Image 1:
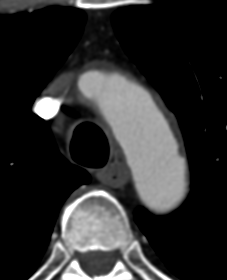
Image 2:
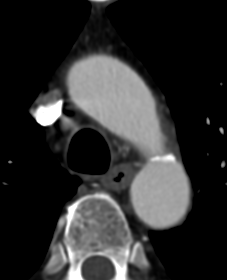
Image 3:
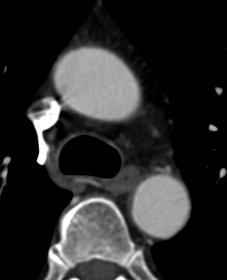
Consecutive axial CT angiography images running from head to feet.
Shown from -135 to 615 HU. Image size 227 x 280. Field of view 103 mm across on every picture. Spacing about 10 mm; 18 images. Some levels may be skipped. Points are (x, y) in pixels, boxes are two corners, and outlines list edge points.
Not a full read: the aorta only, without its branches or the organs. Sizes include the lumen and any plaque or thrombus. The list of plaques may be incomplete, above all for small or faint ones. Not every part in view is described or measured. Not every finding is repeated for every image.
Image 1. Aortic arch outline (91, 61) (107, 61) (117, 65) (132, 74) (142, 86) (154, 90) (179, 127) (182, 151) (186, 159) (186, 195) (170, 211) (155, 213) (140, 201) (133, 183) (128, 178) (127, 165) (112, 139) (108, 124) (75, 96) (77, 75): single lumen, without aneurysm or stenosis, seen along its length, about 29 mm in width. Non-calcified wall material: (100, 66); (175, 128).
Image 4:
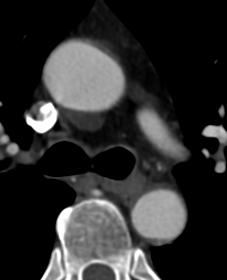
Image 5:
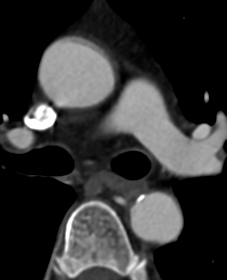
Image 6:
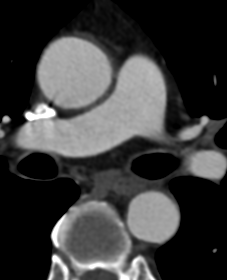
Image 6. Ascending aorta outline (62, 37) (77, 37) (92, 43) (110, 63) (110, 84) (101, 96) (84, 107) (64, 108) (56, 105) (43, 93) (37, 79) (38, 64) (44, 51): not aneurysmal, dissected or narrowed, 34 x 33 mm. Descending thoracic aorta outline (146, 192) (160, 192) (167, 196) (176, 205) (179, 214) (174, 232) (162, 242) (139, 239) (127, 226) (130, 202) (138, 194): single lumen, without aneurysm or stenosis, diameter about 24 mm.
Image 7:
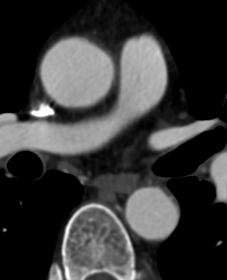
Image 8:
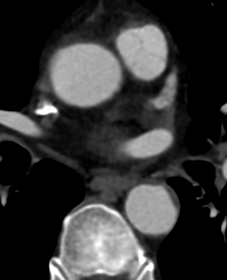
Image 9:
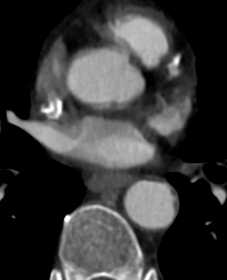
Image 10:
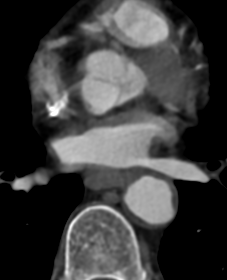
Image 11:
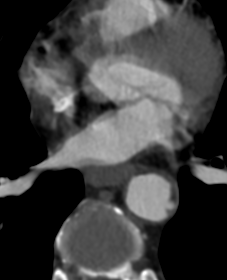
Image 9. Proximal ascending aorta outline (104, 47) (126, 49) (129, 52) (129, 63) (142, 77) (142, 90) (124, 105) (115, 102) (108, 107) (89, 104) (77, 98) (66, 87) (66, 73) (71, 62) (81, 52): not aneurysmal, dissected or narrowed, short axis about 28 mm (oblique cut). Descending thoracic aorta outline (137, 181) (156, 181) (166, 183) (170, 187) (174, 216) (167, 226) (140, 226) (128, 215) (124, 199) (128, 189): not aneurysmal, dissected or narrowed, measuring 24 by 21 mm.
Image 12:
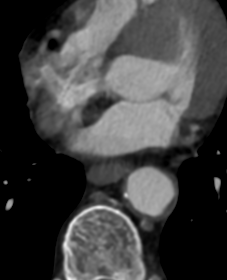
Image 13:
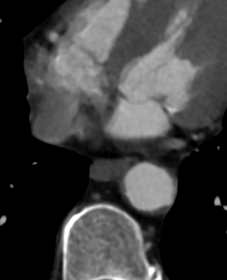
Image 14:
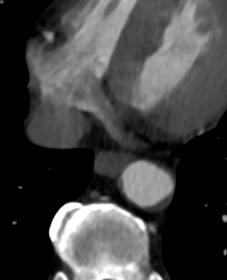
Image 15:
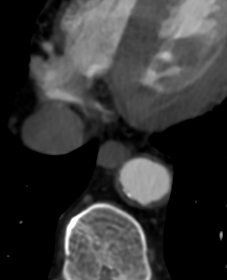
Image 14. Descending thoracic aorta outline (137, 161) (155, 165) (170, 176) (174, 192) (165, 207) (155, 211) (145, 210) (124, 192) (122, 173) (128, 165): no aneurysm, dissection or stenosis, about 20 mm wide, cut at a slant. Non-calcified wall material: (163, 203), on the left posterior side.
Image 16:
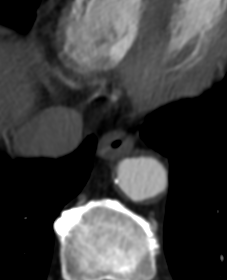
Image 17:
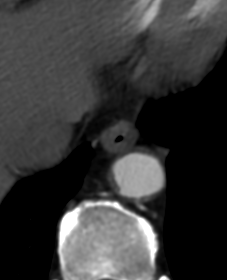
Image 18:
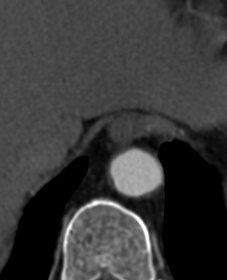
Image 17. Aorta outline (130, 153) (142, 153) (158, 161) (163, 172) (163, 185) (157, 191) (133, 198) (123, 195) (111, 185) (108, 177) (111, 163): no aneurysm, dissection or stenosis, about 20 mm wide, cut at a slant. Non-calcified wall material: (111, 176), on the right side.
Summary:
No aneurysm, dissection or stenosis on these images. Atherosclerosis, with calcified plaque and non-calcified plaque or thrombus.